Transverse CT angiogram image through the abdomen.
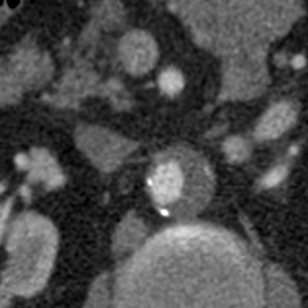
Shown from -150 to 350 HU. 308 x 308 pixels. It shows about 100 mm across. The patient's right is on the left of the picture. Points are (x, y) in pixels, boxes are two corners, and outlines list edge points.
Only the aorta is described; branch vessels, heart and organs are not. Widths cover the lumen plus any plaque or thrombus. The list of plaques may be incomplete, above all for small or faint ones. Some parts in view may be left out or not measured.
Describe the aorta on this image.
Abdominal aorta (146, 149)-(213, 216): stenosis, 22 x 22 mm. Patent lumen: outline (167, 163) (176, 164) (182, 185) (178, 197) (161, 203) (152, 192) (151, 177) (159, 165), on the right side, taking 30% of the vessel's area, about 220 HU. Non-calcified wall material: outline (173, 149) (196, 153) (205, 161) (213, 180) (209, 199) (186, 216) (170, 214) (164, 206) (165, 202) (181, 195) (183, 185) (176, 162) (156, 163) (163, 153), along the left wall. Wall calcification: (164, 212), on the right posterior side.